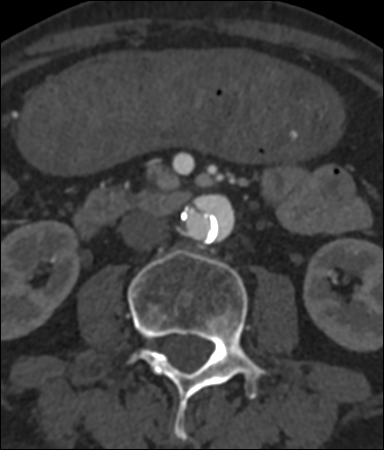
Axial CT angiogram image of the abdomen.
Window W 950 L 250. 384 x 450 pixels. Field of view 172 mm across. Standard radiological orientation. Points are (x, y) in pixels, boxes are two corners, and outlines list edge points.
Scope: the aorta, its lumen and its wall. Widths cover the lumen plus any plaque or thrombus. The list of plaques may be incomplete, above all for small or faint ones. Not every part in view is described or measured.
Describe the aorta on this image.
[{"segment": "abdominal aorta", "location": "outline (203, 195) (221, 195) (233, 210) (231, 230) (221, 240) (211, 243) (202, 243) (191, 236) (182, 220) (185, 207)", "finding": "dissection", "size": "23 x 22 mm", "true lumen": "outline (192, 209) (201, 213) (206, 221) (207, 230) (201, 239) (195, 239) (187, 232) (186, 222), on the right posterior side", "false lumen": "(221, 208), along the left anterior wall, about 370 HU", "wall calcification": "(183, 216), on the right side; (214, 224), on the left posterior side"}]